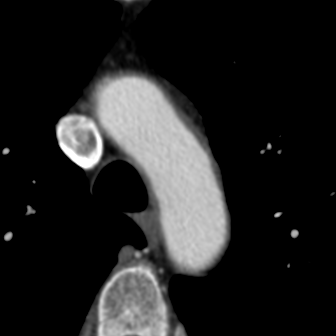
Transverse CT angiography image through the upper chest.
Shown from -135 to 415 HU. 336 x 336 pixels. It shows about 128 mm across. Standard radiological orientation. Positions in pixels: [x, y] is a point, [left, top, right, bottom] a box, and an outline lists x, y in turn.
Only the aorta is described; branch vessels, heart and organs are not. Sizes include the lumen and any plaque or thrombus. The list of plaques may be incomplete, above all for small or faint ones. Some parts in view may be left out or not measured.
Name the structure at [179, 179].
Lumen of the aortic arch.
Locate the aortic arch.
Outline [139, 73, 161, 77, 176, 92, 204, 131, 215, 156, 213, 175, 226, 213, 226, 233, 219, 251, 199, 269, 179, 265, 170, 256, 160, 223, 160, 205, 146, 172, 100, 125, 97, 116, 100, 82, 105, 77, 132, 77].
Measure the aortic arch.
Cut lengthwise, about 29 mm wide.
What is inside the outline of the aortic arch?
Lumen: about 280 HU. Non-calcified plaque or thrombus: outline [139, 73, 161, 77, 176, 92, 208, 138, 215, 156, 214, 168, 207, 152, 176, 114, 162, 91, 148, 79, 139, 77].
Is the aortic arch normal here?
Single lumen, without aneurysm or stenosis.